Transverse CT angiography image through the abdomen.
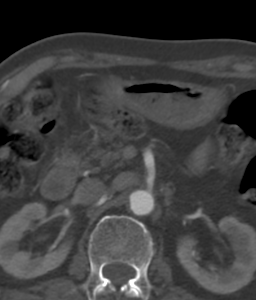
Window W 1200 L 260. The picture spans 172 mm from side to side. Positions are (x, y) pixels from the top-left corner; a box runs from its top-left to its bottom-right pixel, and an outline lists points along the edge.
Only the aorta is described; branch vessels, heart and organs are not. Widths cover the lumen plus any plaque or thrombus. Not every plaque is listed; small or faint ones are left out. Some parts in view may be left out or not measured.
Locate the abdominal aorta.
(130, 190)-(153, 214).
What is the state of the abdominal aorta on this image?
No aneurysm, dissection or stenosis.
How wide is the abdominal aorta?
Measuring 17 by 16 mm.
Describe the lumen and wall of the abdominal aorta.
Patent lumen: about 460 HU.